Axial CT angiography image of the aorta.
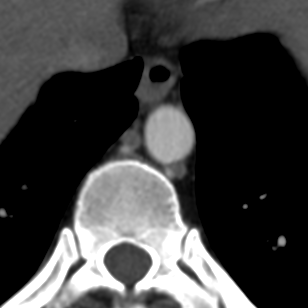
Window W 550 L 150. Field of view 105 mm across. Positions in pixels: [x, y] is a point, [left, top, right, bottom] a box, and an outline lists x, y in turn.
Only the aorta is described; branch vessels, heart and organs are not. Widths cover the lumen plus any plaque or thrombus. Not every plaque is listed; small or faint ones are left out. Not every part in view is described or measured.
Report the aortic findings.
Aorta: [147, 108, 192, 160]
- finding: normal
- size: measuring 18 by 16 mm